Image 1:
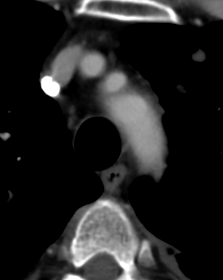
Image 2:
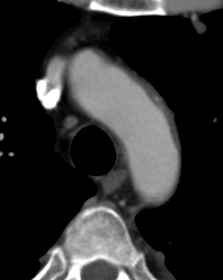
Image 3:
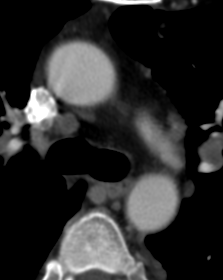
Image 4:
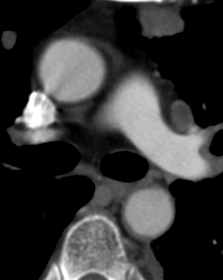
Axial CT angiogram series of the aorta from top to bottom.
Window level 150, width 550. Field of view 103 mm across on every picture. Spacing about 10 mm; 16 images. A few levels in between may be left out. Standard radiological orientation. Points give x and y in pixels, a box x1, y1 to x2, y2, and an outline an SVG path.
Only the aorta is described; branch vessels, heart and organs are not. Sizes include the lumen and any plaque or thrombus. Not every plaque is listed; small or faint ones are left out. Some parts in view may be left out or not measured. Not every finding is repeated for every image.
Image 1. Aortic arch outline M111 86H118L124 92L140 96L154 113L164 137L165 154L152 167H146L141 162L124 131L109 112L106 106V91Z: no aneurysm, dissection or stenosis, only partly in this plane.
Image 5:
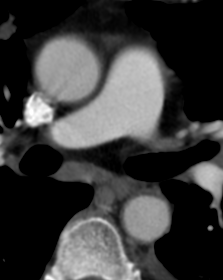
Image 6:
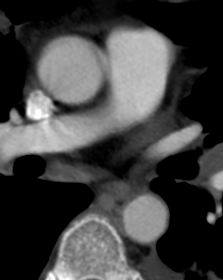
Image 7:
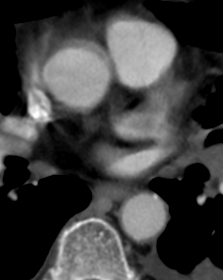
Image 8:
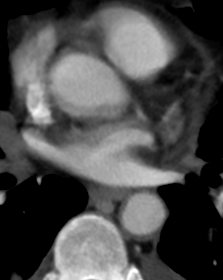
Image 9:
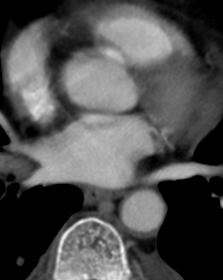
Image 6. Proximal ascending aorta outline M66 38L79 39L92 51H99L104 56L105 69L100 85L82 101H66L58 98L48 85L41 69L42 60L51 48Z: not aneurysmal, dissected or narrowed, measuring 29 by 28 mm. Descending thoracic aorta outline M142 195L155 198L165 211L164 226L151 240H139L125 230V208Z: no aneurysm, dissection or stenosis, 21 x 19 mm.
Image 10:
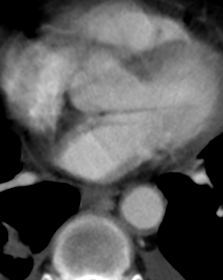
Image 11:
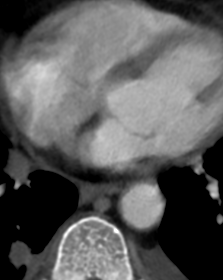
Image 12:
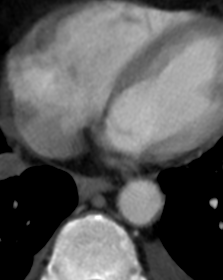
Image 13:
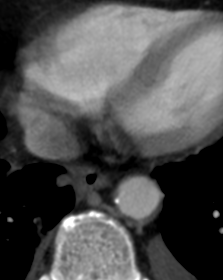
Image 13. Descending thoracic aorta outline M133 178H142L158 193L155 206L142 216L124 212L115 201L121 185Z: no aneurysm, dissection or stenosis, 19 x 18 mm.
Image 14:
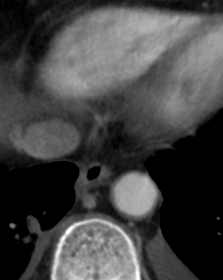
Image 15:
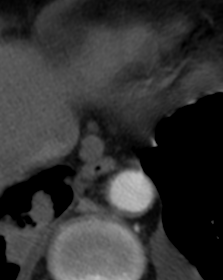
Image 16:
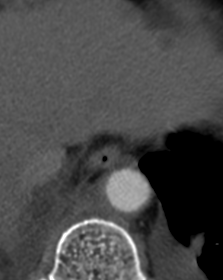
Image 15. Aorta outline M125 171L139 172L149 184L151 189L149 202L142 209L130 210L119 207L111 200L109 195L111 182Z: not aneurysmal, dissected or narrowed, 20 x 18 mm.
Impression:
No aneurysm, dissection or stenosis on these images. Atherosclerosis, with non-calcified plaque or thrombus.